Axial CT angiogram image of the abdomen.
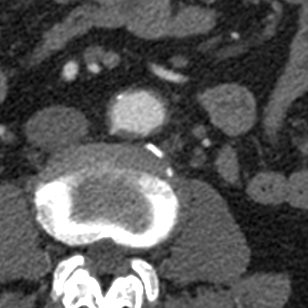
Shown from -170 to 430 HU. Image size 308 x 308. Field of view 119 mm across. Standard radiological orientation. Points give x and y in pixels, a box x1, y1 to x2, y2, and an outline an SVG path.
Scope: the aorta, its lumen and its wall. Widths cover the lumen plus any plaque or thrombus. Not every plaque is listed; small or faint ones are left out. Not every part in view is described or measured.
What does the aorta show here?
Abdominal aorta outline M134 92L157 93L161 97L163 121L149 132L126 131L112 125V106L117 97L121 93Z: not aneurysmal, dissected or narrowed, about 16 mm wide, cut at a slant.